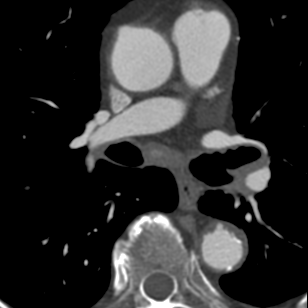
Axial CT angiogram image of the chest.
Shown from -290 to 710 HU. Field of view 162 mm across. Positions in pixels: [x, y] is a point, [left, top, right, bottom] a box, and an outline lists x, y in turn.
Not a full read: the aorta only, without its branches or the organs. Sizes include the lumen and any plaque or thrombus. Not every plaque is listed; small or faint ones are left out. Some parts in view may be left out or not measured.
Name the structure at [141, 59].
Patent lumen of the proximal ascending aorta.
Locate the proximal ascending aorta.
[112, 25, 171, 89].
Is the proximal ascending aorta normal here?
Single lumen, without aneurysm or stenosis.
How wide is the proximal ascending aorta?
About 33 mm across.
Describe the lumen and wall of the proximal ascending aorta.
Patent lumen: near 420 HU.
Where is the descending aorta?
[200, 222, 245, 271].
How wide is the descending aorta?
Measuring 27 by 24 mm.
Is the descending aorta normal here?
Not aneurysmal, dissected or narrowed.
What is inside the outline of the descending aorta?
Patent lumen: outline [223, 231, 241, 247, 241, 256, 234, 265, 227, 268, 216, 267, 208, 263, 202, 250, 206, 235], about 420 HU. Non-calcified plaque or thrombus: [211, 228], along the anterior wall. Calcified plaque: [229, 267], on the posterior side; [238, 241], along the left anterior wall.